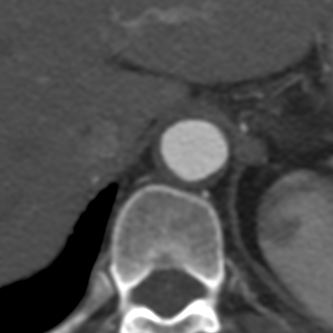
Transverse CT angiography image through the aorta.
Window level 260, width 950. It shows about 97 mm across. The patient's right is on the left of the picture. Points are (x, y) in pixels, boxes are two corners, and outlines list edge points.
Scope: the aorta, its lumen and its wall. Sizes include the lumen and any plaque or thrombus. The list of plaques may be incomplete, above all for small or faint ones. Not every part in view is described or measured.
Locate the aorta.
(160, 119)-(226, 180).
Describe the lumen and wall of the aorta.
Patent lumen: near 420 HU.
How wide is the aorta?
20 x 18 mm.
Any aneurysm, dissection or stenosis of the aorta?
Not aneurysmal, dissected or narrowed.